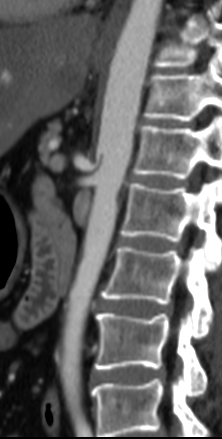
CT angiogram of the abdomen, sagittal view.
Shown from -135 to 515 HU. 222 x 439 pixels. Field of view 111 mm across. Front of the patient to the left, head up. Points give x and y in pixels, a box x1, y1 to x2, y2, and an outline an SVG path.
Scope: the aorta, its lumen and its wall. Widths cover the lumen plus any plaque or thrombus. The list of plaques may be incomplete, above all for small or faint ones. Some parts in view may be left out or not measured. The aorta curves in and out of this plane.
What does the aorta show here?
Aorta from the descending thoracic part to the abdominal part: outline M135 0H160L159 12L140 89L131 152L115 196L112 233L81 325L76 364L77 406H72L63 377L70 292L85 252L96 192L92 176L101 162L97 149L110 67Z
- finding: normal
- size: up to about 18 mm wide on this picture